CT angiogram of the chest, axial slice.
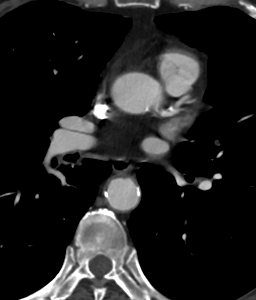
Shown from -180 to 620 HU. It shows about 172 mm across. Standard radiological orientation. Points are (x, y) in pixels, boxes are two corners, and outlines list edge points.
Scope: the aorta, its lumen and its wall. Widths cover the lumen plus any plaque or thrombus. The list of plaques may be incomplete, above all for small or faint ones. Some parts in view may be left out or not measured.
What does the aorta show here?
Descending thoracic aorta: (104, 175)-(140, 209)
- finding: no aneurysm, dissection or stenosis
- size: about 24 mm across
- wall calcification: (106, 194), along the right wall; (138, 193), on the left side